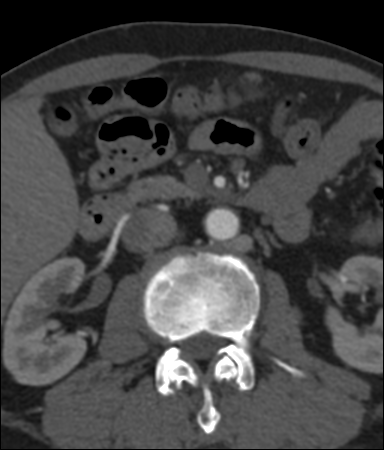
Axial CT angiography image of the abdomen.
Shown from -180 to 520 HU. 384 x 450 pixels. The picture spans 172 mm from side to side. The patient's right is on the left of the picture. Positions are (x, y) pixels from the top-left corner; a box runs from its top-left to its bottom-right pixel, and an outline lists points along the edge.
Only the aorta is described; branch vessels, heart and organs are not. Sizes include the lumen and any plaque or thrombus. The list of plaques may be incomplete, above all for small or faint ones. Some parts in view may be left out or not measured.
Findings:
Abdominal aorta (203, 206)-(240, 242): no aneurysm, dissection or stenosis, measuring 18 by 16 mm.
Impression:
No aneurysm, dissection or stenosis here.